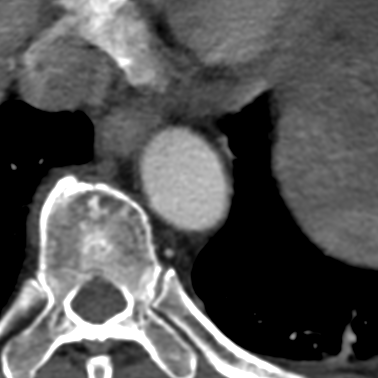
CT angiogram of the chest, axial slice.
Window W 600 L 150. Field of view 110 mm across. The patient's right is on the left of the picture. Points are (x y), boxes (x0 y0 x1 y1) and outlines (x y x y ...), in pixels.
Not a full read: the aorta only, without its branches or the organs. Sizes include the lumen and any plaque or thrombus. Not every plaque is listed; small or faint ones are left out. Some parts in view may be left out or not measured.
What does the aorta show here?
Descending aorta: (143 131 225 229)
- finding: no aneurysm, dissection or stenosis
- size: about 23 mm wide, cut at a slant
- contrast-filled lumen: near 270 HU